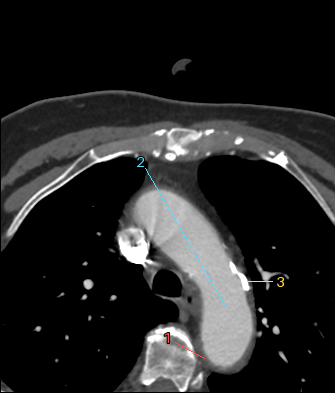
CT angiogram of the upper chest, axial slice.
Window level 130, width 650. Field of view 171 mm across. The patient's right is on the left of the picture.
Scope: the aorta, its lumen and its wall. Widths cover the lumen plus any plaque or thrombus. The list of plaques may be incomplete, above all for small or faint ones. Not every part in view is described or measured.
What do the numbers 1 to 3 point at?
1. Non-calcified plaque or thrombus in the aortic arch.
2. Lumen of the aortic arch.
3. Wall calcification in the aortic arch.
No aneurysm, dissection or stenosis here. Atherosclerosis, with calcified plaque and non-calcified plaque or thrombus.